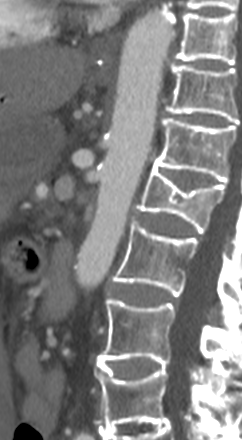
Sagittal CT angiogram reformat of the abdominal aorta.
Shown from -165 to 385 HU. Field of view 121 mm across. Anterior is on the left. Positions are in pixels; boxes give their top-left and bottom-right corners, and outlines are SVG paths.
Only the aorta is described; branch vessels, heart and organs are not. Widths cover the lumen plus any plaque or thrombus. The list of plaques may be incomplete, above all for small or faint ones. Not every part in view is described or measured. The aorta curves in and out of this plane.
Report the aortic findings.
Aorta from the descending thoracic part to the abdominal part outline M164 4H172L176 22L171 26L172 34L161 62L165 65L159 71L149 150L107 269L96 283H81L74 266L79 262L78 256L97 214L102 185L98 166L109 152L105 136L114 122L126 39L140 19Z: not aneurysmal, dissected or narrowed, greatest width here about 21 mm. Wall calcification: (x=99, y=167); (x=106, y=136); (x=172, y=18).